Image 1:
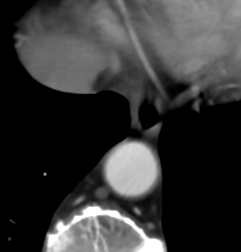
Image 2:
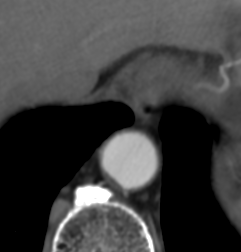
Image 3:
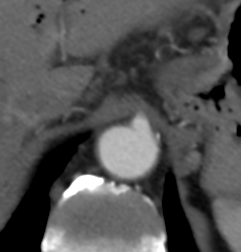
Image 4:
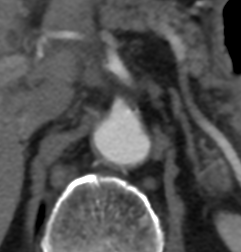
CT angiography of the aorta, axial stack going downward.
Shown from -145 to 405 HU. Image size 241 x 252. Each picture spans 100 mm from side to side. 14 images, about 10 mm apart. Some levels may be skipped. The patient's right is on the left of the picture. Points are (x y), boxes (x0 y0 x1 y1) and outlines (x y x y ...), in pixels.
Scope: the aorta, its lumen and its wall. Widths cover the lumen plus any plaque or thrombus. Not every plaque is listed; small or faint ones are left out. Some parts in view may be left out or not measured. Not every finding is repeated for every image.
Image 1. Aorta (104 141 157 195): not aneurysmal, dissected or narrowed, about 23 mm across.
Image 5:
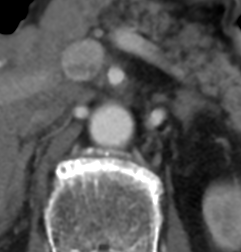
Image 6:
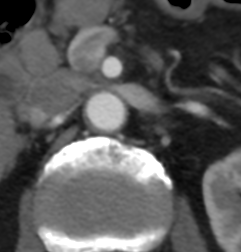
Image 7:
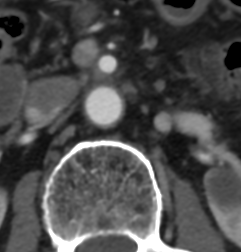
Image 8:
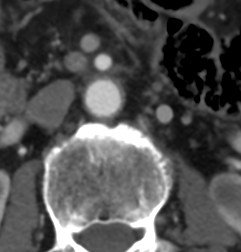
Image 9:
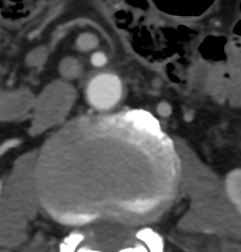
Image 7. Abdominal aorta (83 86 123 127): no aneurysm, dissection or stenosis, about 17 mm across.
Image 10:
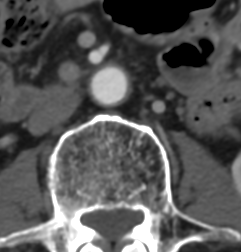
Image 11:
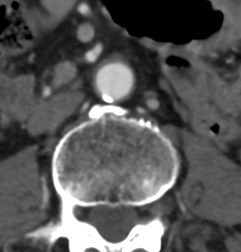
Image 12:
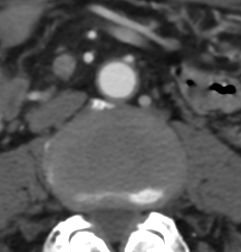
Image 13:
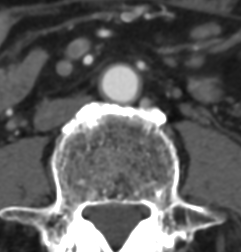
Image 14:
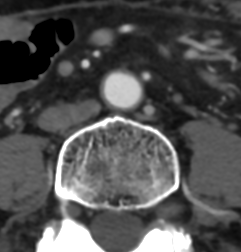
Image 12. Abdominal aorta (96 59 139 100): not aneurysmal, dissected or narrowed, diameter about 18 mm. Patent lumen: (117 80).
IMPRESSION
No aneurysm, dissection or stenosis on these images. Atherosclerosis, with calcified and non-calcified wall material.